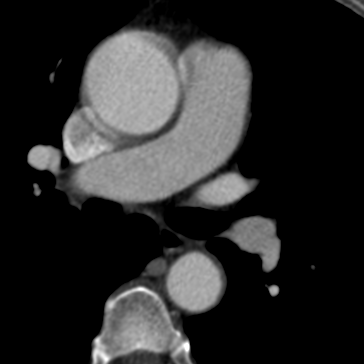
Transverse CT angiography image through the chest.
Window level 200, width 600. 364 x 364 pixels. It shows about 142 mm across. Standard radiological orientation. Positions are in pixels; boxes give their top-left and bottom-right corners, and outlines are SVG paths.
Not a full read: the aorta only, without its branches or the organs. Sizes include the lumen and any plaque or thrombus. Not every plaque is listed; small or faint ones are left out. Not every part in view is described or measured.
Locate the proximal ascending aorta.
x1=86 y1=31 x2=181 y2=134.
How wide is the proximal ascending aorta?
About 39 mm across.
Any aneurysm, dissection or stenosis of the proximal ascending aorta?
Slightly wide (borderline), with no dissection or stenosis.
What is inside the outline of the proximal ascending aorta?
Patent lumen: about 300 HU.
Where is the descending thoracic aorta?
x1=166 y1=250 x2=231 y2=312.
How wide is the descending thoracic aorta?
25 x 25 mm.
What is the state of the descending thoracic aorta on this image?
No aneurysm, dissection or stenosis.
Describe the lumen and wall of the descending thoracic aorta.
Patent lumen: outline M194 252L201 253L212 262L219 271L220 281L215 300L199 311H190L178 305L166 286L168 274L175 262L187 253Z, near 290 HU. Non-calcified wall material: (x=225, y=277), along the left wall, near 0 HU.